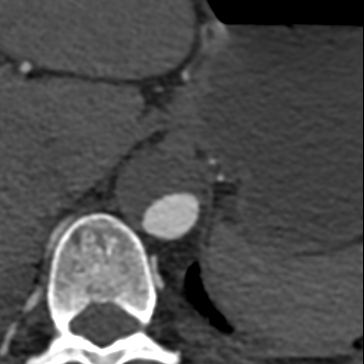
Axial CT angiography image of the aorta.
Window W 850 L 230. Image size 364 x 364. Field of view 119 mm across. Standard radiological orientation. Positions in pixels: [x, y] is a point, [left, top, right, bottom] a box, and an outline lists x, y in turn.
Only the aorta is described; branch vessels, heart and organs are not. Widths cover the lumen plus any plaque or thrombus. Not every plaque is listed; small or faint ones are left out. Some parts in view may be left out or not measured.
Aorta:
Aorta [121, 147, 205, 237]: dissection, diameter about 28 mm. True lumen: outline [173, 193, 188, 193, 199, 202, 196, 218, 178, 237, 157, 237, 142, 226, 144, 212, 153, 201], on the posterior side, about 380 HU. Non-calcified plaque or thrombus: [158, 173], on the anterior side, near 40 HU.
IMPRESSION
Dissection of the aorta.